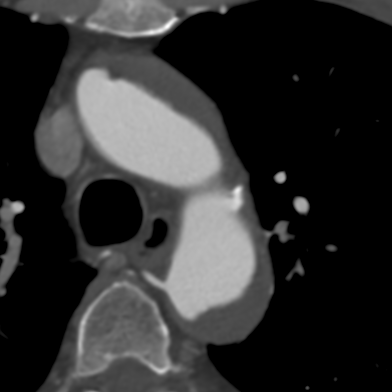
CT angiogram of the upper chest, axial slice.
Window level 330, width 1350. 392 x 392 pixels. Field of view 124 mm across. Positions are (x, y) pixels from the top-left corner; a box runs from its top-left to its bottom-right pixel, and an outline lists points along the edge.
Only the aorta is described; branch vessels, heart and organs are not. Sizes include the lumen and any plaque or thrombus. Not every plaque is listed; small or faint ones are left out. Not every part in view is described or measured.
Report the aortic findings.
Aortic arch outline (111, 49) (132, 49) (170, 66) (226, 122) (228, 148) (245, 171) (259, 244) (270, 265) (270, 286) (264, 309) (235, 338) (196, 338) (182, 329) (167, 309) (165, 278) (180, 234) (186, 202) (184, 193) (108, 160) (91, 142) (79, 120) (79, 77) (96, 56): non-enhancing thickening of the wall, cut lengthwise, about 35 mm wide. Contrast-filled lumen: outline (88, 68) (102, 68) (111, 79) (140, 85) (213, 139) (221, 157) (219, 202) (238, 209) (255, 250) (255, 270) (240, 297) (212, 306) (195, 319) (185, 319) (172, 304) (165, 278) (191, 192) (132, 173) (108, 160) (91, 142) (77, 110) (77, 83), taking 65% of the vessel's area. Wall thickening: outline (111, 49) (132, 49) (170, 66) (221, 113) (228, 128) (226, 152) (234, 155) (245, 171) (248, 197) (241, 193) (241, 185) (233, 177) (225, 186) (220, 185) (220, 151) (197, 122) (140, 84) (126, 78) (111, 78) (102, 67) (89, 66) (96, 56); outline (257, 247) (264, 251) (270, 265) (270, 286) (259, 318) (235, 338) (221, 333) (216, 340) (202, 340) (182, 329) (167, 305) (173, 305) (185, 320) (195, 320) (212, 307) (223, 307) (240, 298) (256, 270); outline (247, 199) (253, 202) (258, 243) (254, 243) (239, 215) (246, 208). Calcified plaque: (237, 190).